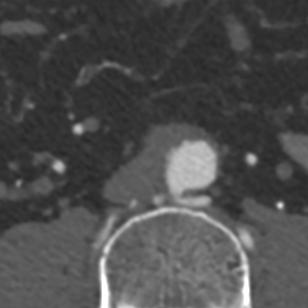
CT angiography of the abdomen, axial slice.
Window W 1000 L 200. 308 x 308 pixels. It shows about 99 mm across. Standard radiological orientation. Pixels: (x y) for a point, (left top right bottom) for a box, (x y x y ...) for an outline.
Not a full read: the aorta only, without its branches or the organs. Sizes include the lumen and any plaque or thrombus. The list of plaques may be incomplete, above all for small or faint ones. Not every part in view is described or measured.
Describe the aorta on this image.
Abdominal aorta: (146 124 216 192)
- finding: non-enhancing thickening of the wall
- size: measuring 24 by 22 mm
- lumen: outline (184 141 205 141 216 155 216 173 213 180 201 188 171 190 167 182 169 154), on the left posterior side, 55% of the cross-section
- wall thickening: (162 145), along the right anterior wall